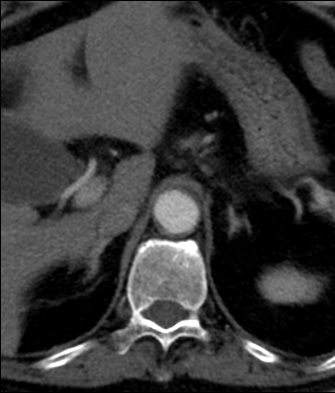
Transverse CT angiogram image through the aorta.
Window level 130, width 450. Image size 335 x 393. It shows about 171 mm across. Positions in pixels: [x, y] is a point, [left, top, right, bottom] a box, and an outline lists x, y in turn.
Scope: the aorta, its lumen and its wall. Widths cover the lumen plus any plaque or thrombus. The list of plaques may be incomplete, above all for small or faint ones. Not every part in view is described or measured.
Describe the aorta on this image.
Aorta outline [172, 191, 178, 191, 185, 195, 197, 209, 194, 223, 187, 230, 170, 232, 155, 214, 156, 203, 160, 196]: single lumen, without aneurysm or stenosis, measuring 22 by 20 mm.